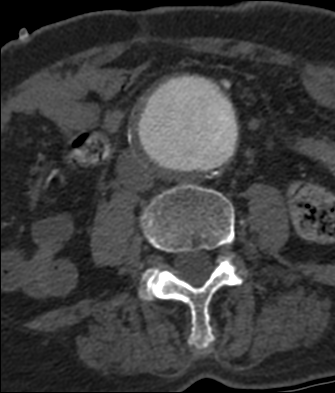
CT angiogram of the abdomen, axial slice.
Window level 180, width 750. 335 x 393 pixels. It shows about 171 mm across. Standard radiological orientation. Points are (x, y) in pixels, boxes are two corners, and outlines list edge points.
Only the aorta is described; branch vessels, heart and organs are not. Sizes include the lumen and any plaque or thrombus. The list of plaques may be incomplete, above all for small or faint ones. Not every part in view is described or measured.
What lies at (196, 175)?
Non-calcified wall material in the abdominal aorta.
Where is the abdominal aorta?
Outline (174, 75) (201, 75) (218, 85) (232, 102) (239, 123) (239, 143) (230, 160) (222, 169) (200, 180) (174, 180) (152, 172) (139, 159) (128, 141) (131, 115) (138, 99) (151, 86).
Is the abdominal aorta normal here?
Aneurysmal.
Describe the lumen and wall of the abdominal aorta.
Patent lumen: near 250 HU. Non-calcified wall material: outline (164, 79) (166, 82) (160, 84) (146, 98) (144, 108) (139, 114) (136, 128) (139, 142) (148, 157) (155, 164) (166, 169) (180, 172) (193, 170) (206, 172) (226, 164) (209, 177) (200, 180) (174, 180) (160, 176) (143, 164) (132, 147) (130, 120) (136, 102) (146, 90), along the right posterior wall.
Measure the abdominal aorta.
Diameter about 56 mm.